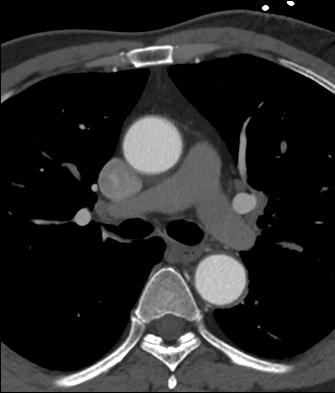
Transverse CT angiography image through the chest.
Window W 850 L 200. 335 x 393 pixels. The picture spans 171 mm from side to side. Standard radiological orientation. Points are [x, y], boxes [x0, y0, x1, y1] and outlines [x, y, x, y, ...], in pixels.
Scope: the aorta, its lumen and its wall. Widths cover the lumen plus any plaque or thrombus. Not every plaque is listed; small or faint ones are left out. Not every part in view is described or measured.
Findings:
Ascending aorta [123, 117, 181, 173]: no aneurysm, dissection or stenosis, measuring 30 by 29 mm. Contrast-filled lumen: near 400 HU.
Descending aorta [195, 254, 244, 304]: single lumen, without aneurysm or stenosis, diameter about 26 mm.
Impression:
No aneurysm, dissection or stenosis here.